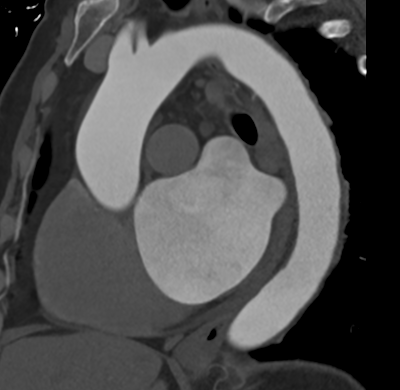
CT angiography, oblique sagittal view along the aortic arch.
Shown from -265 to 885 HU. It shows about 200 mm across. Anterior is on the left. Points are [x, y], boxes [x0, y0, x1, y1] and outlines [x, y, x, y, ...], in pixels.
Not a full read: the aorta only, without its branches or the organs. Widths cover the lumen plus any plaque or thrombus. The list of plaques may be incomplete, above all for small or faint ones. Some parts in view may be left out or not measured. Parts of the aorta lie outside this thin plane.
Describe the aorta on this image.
Aorta from the ascending part to the descending thoracic part outline [209, 25, 261, 39, 292, 67, 329, 136, 344, 193, 330, 267, 288, 323, 252, 346, 233, 343, 230, 327, 287, 266, 300, 225, 290, 152, 263, 98, 208, 53, 149, 118, 133, 194, 94, 194, 76, 155, 81, 124, 110, 62, 163, 36]: not aneurysmal, dissected or narrowed, greatest width here about 32 mm.